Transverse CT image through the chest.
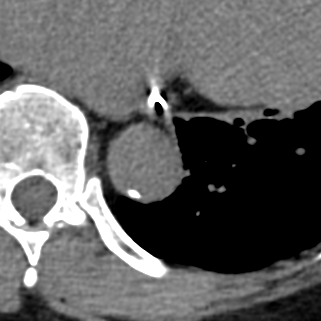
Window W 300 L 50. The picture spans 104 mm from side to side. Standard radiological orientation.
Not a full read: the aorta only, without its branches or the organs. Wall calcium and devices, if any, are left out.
Aortic parts shown: descending thoracic aorta.
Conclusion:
This is an unenhanced scan. The aortic blood measures about 40 HU. No significant aortic disease.